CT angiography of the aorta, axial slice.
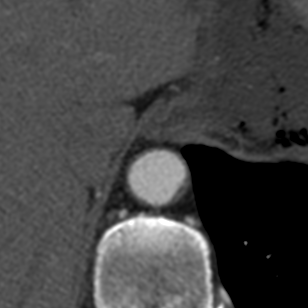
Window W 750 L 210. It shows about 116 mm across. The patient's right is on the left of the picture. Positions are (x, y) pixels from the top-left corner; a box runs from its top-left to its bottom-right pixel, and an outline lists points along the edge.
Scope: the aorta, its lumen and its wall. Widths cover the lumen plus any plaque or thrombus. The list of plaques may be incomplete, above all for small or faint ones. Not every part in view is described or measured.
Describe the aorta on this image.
Aorta (130, 150)-(184, 204): not aneurysmal, dissected or narrowed, measuring 21 by 20 mm.